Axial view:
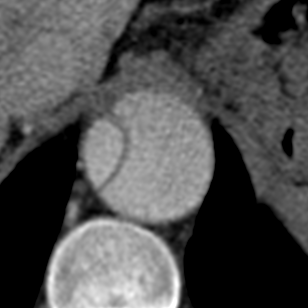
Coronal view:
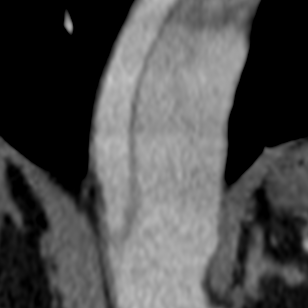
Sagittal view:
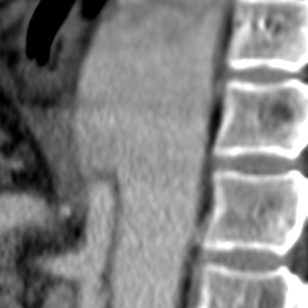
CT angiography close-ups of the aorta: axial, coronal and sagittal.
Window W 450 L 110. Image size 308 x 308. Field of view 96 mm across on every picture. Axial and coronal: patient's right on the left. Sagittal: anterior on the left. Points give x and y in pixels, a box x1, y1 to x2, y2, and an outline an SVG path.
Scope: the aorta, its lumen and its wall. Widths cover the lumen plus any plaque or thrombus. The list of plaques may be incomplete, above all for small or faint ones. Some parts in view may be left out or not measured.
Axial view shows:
Aorta x1=84 y1=91 x2=211 y2=221: dissected, with a true and a false lumen, about 40 mm across. True lumen: (x=103, y=148), along the right anterior wall, about 160 HU. False lumen: outline M159 94L177 98L201 122L211 147V170L205 192L192 208L179 217L148 221L117 211L101 195L99 184L113 179L135 152L144 124L140 112L153 106Z, on the left posterior side, near 160 HU.
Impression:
Dissection of the aorta.